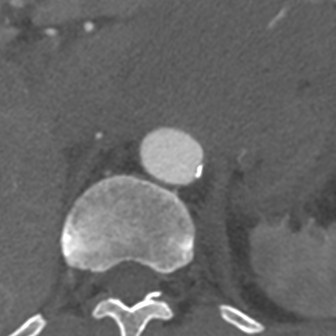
Axial CT angiography image of the aorta.
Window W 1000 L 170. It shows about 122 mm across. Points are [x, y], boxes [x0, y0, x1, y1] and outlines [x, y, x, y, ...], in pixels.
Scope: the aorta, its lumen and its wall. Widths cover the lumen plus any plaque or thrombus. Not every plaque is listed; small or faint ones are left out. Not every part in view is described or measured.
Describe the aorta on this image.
Aorta outline [159, 129, 181, 130, 200, 145, 204, 171, 198, 181, 166, 183, 146, 170, 140, 147, 148, 134]: not aneurysmal, dissected or narrowed, about 19 mm wide, cut at a slant. Lumen: about 380 HU. Calcified plaque: [199, 169], on the left posterior side.